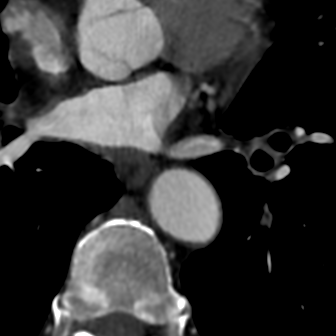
CT angiogram of the chest, axial slice.
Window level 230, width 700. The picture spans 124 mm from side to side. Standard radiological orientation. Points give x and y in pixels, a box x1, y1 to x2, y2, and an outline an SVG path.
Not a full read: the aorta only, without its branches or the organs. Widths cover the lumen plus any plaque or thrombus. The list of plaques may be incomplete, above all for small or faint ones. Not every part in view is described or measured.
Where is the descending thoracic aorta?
x1=152 y1=170 x2=217 y2=240.
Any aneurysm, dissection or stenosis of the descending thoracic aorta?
Not aneurysmal, dissected or narrowed.
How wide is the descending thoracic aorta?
Short axis about 22 mm (oblique cut).
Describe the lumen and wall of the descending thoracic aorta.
Patent lumen: about 320 HU.